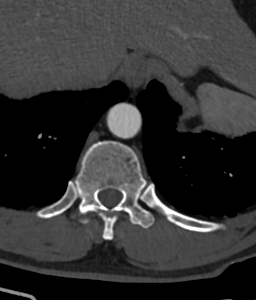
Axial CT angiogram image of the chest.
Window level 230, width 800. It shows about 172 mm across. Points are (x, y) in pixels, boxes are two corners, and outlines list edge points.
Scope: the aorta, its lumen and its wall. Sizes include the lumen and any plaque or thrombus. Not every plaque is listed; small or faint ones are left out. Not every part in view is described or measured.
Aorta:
Descending aorta (108, 104)-(140, 137): single lumen, without aneurysm or stenosis, about 23 mm across.
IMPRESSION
No aneurysm, dissection or stenosis here.